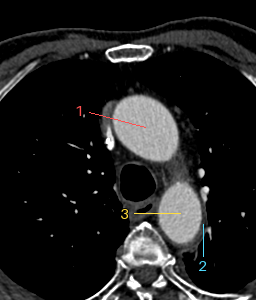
CT angiogram of the chest, axial slice.
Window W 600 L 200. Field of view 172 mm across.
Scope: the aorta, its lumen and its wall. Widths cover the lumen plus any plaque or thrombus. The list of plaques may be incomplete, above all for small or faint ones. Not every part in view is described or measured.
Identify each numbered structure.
1. Patent lumen of the ascending aorta.
2. Non-calcified wall material in the descending aorta.
3. Patent lumen of the descending aorta.
Borderline calibre of the ascending aorta. Atherosclerosis, with non-calcified plaque or thrombus.